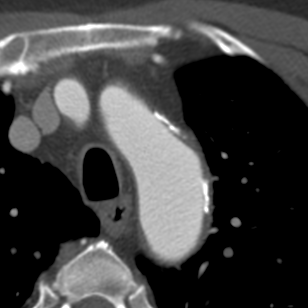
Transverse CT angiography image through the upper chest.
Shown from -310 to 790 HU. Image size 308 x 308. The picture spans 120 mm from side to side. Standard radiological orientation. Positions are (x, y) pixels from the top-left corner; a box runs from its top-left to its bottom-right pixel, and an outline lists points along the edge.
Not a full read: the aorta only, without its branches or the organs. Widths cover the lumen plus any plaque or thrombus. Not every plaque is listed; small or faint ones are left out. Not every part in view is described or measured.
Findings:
Aortic arch outline (108, 87) (123, 88) (143, 102) (161, 121) (178, 124) (196, 147) (201, 171) (208, 183) (210, 216) (203, 237) (177, 259) (161, 257) (142, 240) (135, 173) (111, 138) (101, 111) (101, 94): no aneurysm, dissection or stenosis, seen along its length, about 28 mm in width. Non-calcified wall material: (186, 140), near 100 HU. Calcified plaque: (205, 188).
IMPRESSION
No aneurysm, dissection or stenosis here. Atherosclerosis, with calcified plaque and non-calcified plaque or thrombus.